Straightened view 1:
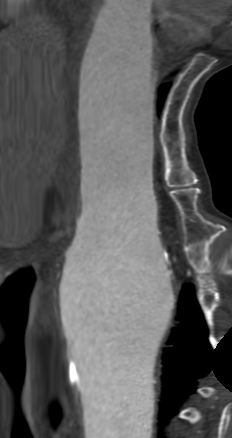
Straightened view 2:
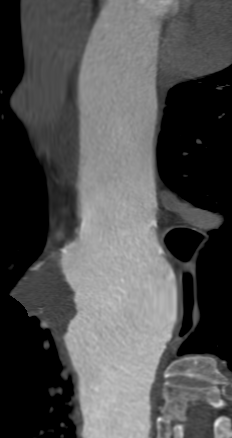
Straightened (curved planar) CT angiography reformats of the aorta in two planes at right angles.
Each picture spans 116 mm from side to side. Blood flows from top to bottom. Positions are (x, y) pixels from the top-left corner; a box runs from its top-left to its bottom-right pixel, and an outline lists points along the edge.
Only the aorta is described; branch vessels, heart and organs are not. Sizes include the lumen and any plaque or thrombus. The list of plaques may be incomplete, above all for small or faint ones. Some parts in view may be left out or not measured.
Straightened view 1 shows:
Ascending aorta (78, 0)-(157, 221): slightly wide (borderline), with no dissection or stenosis, greatest width here about 37 mm.
Aorta from the ascending part to the arch (48, 180)-(177, 437): aneurysm, up to about 57 mm wide on this picture. Non-calcified plaque or thrombus: outline (58, 273) (61, 274) (60, 281) (52, 302) (49, 302) (49, 293); outline (159, 350) (163, 352) (159, 363) (160, 372) (156, 373) (154, 365); (173, 281). Calcified plaque: (72, 372); (165, 255).
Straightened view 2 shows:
Ascending aorta (78, 0)-(157, 219): slightly wide (borderline), with no dissection or stenosis, up to about 38 mm wide on this picture.
Aortic arch (14, 205)-(176, 437): aneurysmal dilatation, up to about 66 mm wide on this picture. Non-calcified plaque or thrombus: (47, 289); (161, 367).
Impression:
Borderline calibre of the ascending aorta. Aneurysm of the ascending aorta and aortic arch. Calcified plaque and non-calcified plaque or thrombus.